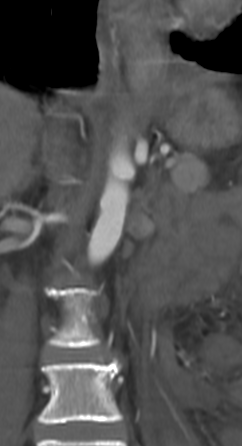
Coronal CT angiogram reformat of the abdominal aorta.
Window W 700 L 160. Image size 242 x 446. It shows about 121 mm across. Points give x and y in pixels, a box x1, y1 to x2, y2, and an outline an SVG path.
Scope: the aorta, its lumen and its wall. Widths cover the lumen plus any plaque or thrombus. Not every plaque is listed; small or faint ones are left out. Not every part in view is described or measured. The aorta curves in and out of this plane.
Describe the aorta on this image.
Abdominal aorta outline M118 151H125L133 168L129 176L122 181L126 188L124 218L116 244L101 260H93L90 257L91 238L102 212L101 200L110 177V161Z: no aneurysm, dissection or stenosis, only partly in this plane.